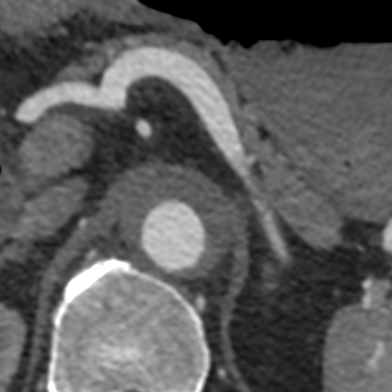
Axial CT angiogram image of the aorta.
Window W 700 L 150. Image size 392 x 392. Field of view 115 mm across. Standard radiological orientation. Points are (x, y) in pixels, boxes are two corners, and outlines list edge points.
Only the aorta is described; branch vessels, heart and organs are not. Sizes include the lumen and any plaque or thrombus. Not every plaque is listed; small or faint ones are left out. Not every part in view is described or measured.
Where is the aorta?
Outline (157, 170) (194, 173) (228, 198) (232, 238) (228, 249) (214, 263) (197, 270) (170, 272) (147, 265) (131, 249) (124, 226) (126, 201) (131, 189).
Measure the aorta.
Measuring 33 by 30 mm.
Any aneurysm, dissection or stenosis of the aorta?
Non-enhancing wall thickening beside a narrowed lumen.
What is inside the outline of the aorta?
Patent lumen: outline (174, 201) (186, 205) (201, 222) (203, 251) (193, 265) (166, 270) (142, 246) (142, 226) (152, 209), on the posterior side, taking 35% of the vessel's area, about 320 HU. Wall thickening: (194, 192), around most of the circumference, about 60 HU.